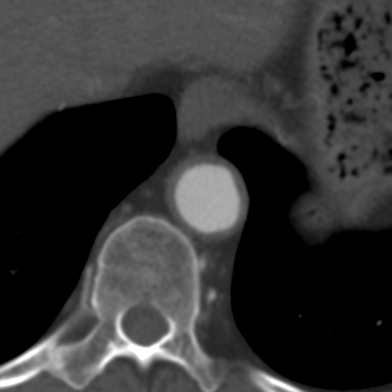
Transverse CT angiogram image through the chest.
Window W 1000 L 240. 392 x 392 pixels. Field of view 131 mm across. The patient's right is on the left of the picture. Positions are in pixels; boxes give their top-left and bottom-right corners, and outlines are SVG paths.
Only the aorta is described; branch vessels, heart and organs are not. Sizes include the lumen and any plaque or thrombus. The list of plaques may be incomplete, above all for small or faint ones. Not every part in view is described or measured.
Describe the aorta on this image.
Descending aorta outline M202 164L226 168L237 189L239 214L226 229L200 231L182 217L175 204V187L182 174Z: not aneurysmal, dissected or narrowed, 24 x 21 mm.